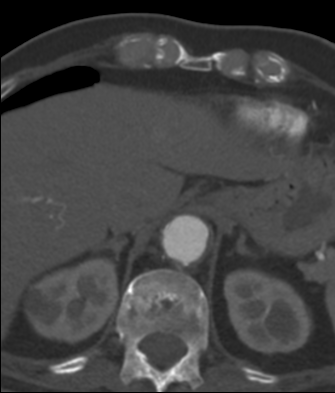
CT angiogram of the aorta, axial slice.
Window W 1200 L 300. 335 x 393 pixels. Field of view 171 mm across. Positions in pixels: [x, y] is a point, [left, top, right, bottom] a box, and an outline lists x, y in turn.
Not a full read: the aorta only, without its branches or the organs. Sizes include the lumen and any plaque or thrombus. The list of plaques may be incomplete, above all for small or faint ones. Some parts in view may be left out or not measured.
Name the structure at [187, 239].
Patent lumen of the aorta.
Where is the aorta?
[160, 214, 213, 266].
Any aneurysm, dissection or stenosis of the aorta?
Mild dilatation; no dissection or stenosis.
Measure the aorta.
Measuring 28 by 27 mm.
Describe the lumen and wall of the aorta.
Patent lumen: outline [182, 215, 198, 217, 207, 228, 205, 248, 193, 261, 182, 262, 168, 256, 162, 245, 164, 233, 169, 233, 174, 218]. Non-calcified plaque or thrombus: outline [209, 232, 213, 235, 210, 252, 201, 262, 193, 265, 192, 262, 198, 259, 206, 248], on the left posterior side.